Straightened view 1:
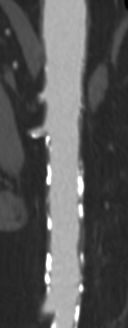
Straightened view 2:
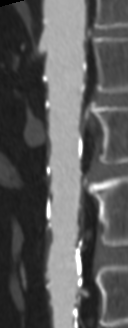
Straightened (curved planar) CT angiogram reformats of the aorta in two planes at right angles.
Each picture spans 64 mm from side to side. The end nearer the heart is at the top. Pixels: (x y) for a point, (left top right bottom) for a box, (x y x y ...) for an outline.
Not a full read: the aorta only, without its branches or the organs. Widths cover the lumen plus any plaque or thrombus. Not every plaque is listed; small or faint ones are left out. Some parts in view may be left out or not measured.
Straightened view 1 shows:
Aorta from the diaphragm to the abdominal part outline (40 0 87 1 79 133 79 158 83 164 83 265 80 273 84 288 79 294 76 327 51 327 52 317 42 310 47 291 44 274 49 232 45 218 47 154 41 134 47 108 39 98 46 79): not aneurysmal, dissected or narrowed, greatest width here about 23 mm. Calcified plaque: (48 180); (48 261); (49 224); (77 310); (80 208); (81 185).
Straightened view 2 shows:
Aorta from the diaphragm to the abdominal part outline (42 0 87 0 87 43 84 45 87 68 80 111 83 124 80 160 83 178 80 184 82 290 78 327 53 327 50 294 46 288 45 171 49 161 49 111 45 109 47 86 43 80 46 57 41 41): no aneurysm, dissection or stenosis, up to about 22 mm wide on this picture. Non-calcified wall material: (49 236). Calcified plaque: (75 312); (79 266); (80 148).
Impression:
No aneurysm, dissection or stenosis here. Atherosclerosis, with calcified plaque and non-calcified plaque or thrombus.